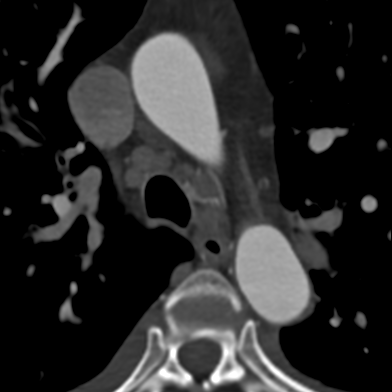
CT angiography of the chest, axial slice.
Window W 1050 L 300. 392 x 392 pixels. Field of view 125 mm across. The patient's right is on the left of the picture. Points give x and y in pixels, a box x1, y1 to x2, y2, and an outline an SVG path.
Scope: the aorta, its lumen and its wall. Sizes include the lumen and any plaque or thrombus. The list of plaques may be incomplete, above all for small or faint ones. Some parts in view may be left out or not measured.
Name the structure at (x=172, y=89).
Lumen of the ascending aorta.
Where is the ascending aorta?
Outline M159 33L183 35L202 58L221 130L223 160L217 166L201 162L162 133L136 101L132 84L134 54L147 39Z.
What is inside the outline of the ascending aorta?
Lumen: about 450 HU.
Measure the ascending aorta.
Cut lengthwise, about 24 mm wide.
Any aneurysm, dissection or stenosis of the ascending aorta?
Unremarkable.
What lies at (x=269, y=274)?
Lumen of the descending aorta.
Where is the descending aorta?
Outline M252 224H269L279 230L307 275L309 304L299 317L285 324L266 321L247 302L239 281L232 274L235 243Z.
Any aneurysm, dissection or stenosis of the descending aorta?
Normal.
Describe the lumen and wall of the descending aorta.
Lumen: near 440 HU.
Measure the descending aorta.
About 22 mm wide, cut at a slant.